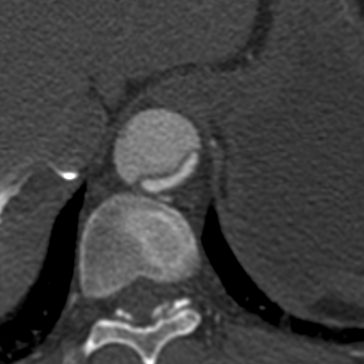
Transverse CT angiogram image through the aorta.
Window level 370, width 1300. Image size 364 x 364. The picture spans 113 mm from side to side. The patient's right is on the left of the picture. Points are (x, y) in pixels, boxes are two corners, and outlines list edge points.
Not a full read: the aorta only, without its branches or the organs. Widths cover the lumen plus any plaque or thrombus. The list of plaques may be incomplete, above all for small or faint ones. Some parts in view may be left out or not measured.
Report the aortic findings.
Aorta (115, 109)-(200, 192): dissection, 27 x 26 mm. True lumen: outline (189, 152) (198, 153) (198, 163) (183, 183) (161, 192) (145, 192) (141, 188) (141, 176) (167, 176), along the left posterior wall, near 530 HU. False lumen: (160, 134), about 380 HU.